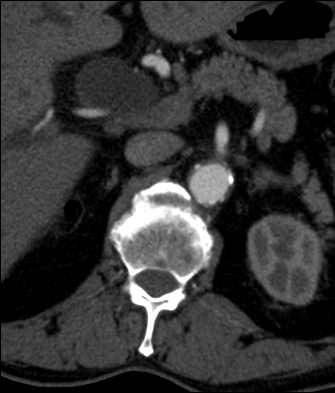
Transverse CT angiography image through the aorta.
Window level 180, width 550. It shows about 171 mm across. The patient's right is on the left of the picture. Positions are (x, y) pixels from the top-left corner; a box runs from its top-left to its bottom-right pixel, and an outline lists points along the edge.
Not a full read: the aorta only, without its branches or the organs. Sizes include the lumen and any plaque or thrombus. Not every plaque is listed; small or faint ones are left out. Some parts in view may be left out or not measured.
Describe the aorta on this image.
Aorta: (191, 165)-(230, 203)
- finding: single lumen, without aneurysm or stenosis
- size: diameter about 20 mm